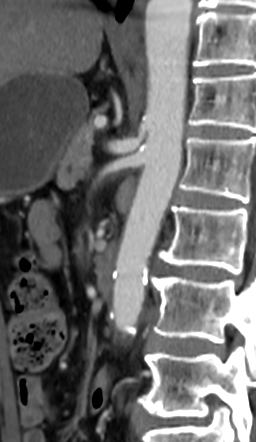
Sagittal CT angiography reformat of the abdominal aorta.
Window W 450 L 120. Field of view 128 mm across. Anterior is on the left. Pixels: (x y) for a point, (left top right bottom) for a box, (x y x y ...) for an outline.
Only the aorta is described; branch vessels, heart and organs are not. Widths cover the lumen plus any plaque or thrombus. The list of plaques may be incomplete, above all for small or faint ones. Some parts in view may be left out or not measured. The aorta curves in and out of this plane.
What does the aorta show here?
Aorta from the descending thoracic part to the abdominal part outline (147 0 192 0 181 174 172 188 160 236 151 248 143 316 131 339 119 339 109 313 124 223 144 168 140 147 145 141 148 106): not aneurysmal, dissected or narrowed, up to about 22 mm wide on this picture. Non-calcified plaque or thrombus: (123 336), near 60 HU. Wall calcification: (112 315); (115 274); (132 330); (142 148); (145 280).